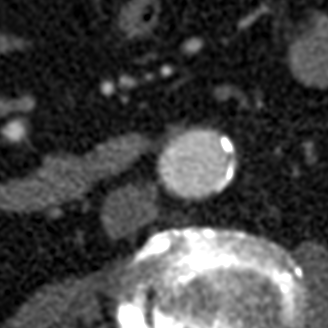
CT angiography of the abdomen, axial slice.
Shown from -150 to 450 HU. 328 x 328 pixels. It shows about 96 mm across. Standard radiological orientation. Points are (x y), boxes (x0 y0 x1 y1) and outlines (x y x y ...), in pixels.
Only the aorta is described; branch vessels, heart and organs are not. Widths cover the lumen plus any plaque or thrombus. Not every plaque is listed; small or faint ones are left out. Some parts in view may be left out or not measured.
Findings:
Abdominal aorta (159 129 234 197): single lumen, without aneurysm or stenosis, 23 x 20 mm. Contrast-filled lumen: near 250 HU. Wall calcification: (226 145), on the left side.
Summary:
No aneurysm, dissection or stenosis here. Atherosclerosis, with calcified plaque.